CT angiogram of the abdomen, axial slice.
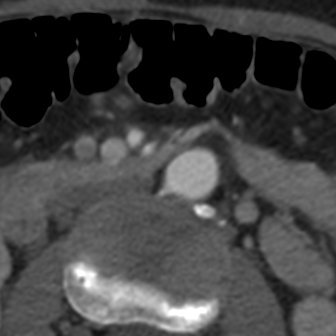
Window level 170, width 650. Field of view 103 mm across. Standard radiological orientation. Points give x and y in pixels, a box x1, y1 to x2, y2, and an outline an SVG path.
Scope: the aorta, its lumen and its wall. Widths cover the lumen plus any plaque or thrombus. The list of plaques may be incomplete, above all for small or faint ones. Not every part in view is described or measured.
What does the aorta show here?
Abdominal aorta x1=165 y1=150 x2=217 y2=198: no aneurysm, dissection or stenosis, measuring 17 by 15 mm. Lumen: about 260 HU.